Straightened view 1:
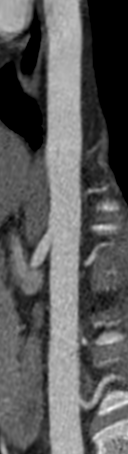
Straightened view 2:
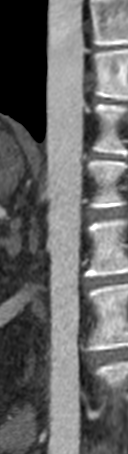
Straightened (curved planar) CT angiography reformats of the aorta in two planes at right angles.
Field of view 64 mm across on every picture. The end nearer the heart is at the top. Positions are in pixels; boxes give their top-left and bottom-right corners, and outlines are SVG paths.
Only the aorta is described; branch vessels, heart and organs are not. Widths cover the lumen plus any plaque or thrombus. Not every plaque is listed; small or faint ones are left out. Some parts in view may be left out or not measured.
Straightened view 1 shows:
Aorta from the descending thoracic part to the abdominal part x1=46 y1=0 x2=82 y2=453: unremarkable, greatest width here about 16 mm.
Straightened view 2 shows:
Aorta from the descending thoracic part to the abdominal part x1=47 y1=0 x2=83 y2=453: normal, up to about 18 mm wide on this picture.
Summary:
Normal aorta here.